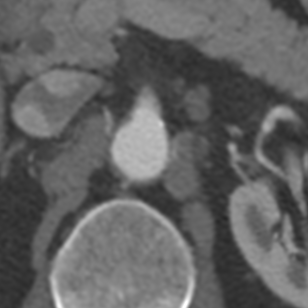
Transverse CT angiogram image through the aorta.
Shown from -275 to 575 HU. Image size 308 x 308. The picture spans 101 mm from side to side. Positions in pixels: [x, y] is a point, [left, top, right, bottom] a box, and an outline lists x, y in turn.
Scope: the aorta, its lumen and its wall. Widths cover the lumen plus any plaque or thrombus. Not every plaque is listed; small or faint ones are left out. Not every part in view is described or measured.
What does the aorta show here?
Aorta: [114, 120, 168, 178]
- finding: single lumen, without aneurysm or stenosis
- size: 20 x 18 mm